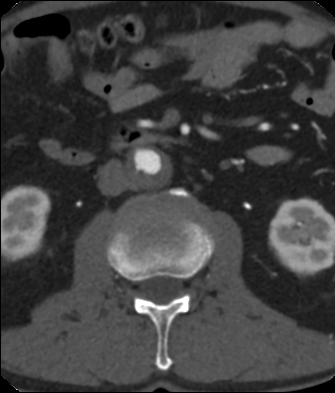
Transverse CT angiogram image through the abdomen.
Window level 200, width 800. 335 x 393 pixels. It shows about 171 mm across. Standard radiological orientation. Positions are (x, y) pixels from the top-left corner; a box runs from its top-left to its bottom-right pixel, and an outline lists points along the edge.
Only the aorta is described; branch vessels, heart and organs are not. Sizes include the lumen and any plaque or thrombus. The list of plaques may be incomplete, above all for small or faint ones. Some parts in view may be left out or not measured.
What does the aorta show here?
Abdominal aorta: (127, 145)-(172, 189)
- finding: non-enhancing thickening of the wall that narrows the lumen
- size: about 24 mm across
- lumen: outline (136, 151) (155, 152) (159, 156) (160, 168) (154, 173) (146, 172) (148, 165) (143, 161) (135, 160), on the anterior side, taking 25% of the vessel's area, about 440 HU
- wall thickening: (153, 181), around most of the circumference